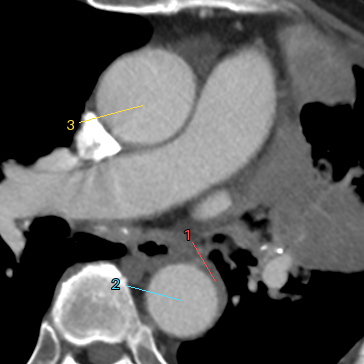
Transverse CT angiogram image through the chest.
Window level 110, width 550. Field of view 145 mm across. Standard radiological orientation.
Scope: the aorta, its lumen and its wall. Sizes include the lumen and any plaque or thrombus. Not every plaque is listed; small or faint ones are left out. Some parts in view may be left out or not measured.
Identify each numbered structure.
1. Non-calcified wall material in the descending aorta.
2. Patent lumen of the descending aorta.
3. Patent lumen of the ascending aorta.
Borderline calibre of the ascending aorta. Atherosclerosis, with non-calcified plaque or thrombus.